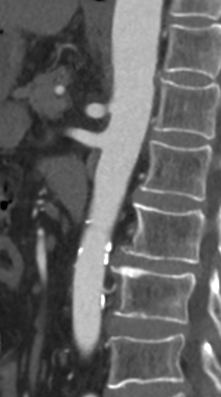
Sagittal CT angiogram reformat of the abdominal aorta.
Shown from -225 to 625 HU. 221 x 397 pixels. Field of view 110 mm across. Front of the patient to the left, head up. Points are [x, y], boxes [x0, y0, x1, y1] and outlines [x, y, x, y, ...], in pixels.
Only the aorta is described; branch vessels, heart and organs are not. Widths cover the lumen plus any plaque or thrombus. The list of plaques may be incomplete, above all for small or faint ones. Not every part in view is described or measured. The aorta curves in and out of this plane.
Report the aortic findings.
Aorta from the descending thoracic part to the abdominal part outline [116, 0, 162, 0, 160, 29, 149, 120, 108, 238, 111, 249, 102, 279, 105, 307, 99, 313, 97, 339, 90, 350, 83, 350, 74, 329, 75, 263, 95, 197, 95, 174, 102, 153, 100, 138, 111, 120, 108, 104, 114, 95, 112, 22]: no aneurysm, dissection or stenosis, up to about 23 mm wide on this picture. Calcified plaque: [80, 250]; [88, 221]; [102, 300]; [108, 248].